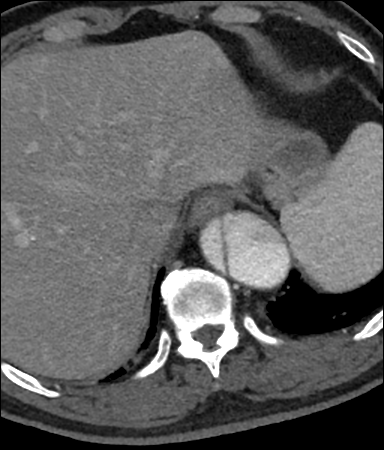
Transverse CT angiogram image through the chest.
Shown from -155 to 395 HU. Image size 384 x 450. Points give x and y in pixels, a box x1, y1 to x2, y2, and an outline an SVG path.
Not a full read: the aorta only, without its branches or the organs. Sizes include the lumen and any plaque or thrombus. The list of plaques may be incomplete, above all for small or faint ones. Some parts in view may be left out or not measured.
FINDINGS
Descending aorta x1=200 y1=212 x2=290 y2=288: dissected, with a true and a false lumen. True lumen: outline M224 215L227 216L228 235L227 239L222 242L225 249V254L222 256L225 261L222 272L207 260L203 253L200 238L201 231L207 227L212 219H222Z, on the right side. False lumen: outline M230 213L234 216L240 213H252L278 233L275 237L278 240L281 238L290 260V266L278 284L272 287H254L237 281L230 275L226 264L228 261L227 249L230 234L228 216Z, on the left side, about 250 HU.
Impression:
Dissection of the descending aorta.